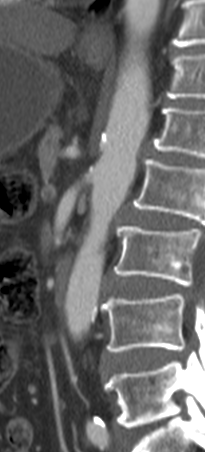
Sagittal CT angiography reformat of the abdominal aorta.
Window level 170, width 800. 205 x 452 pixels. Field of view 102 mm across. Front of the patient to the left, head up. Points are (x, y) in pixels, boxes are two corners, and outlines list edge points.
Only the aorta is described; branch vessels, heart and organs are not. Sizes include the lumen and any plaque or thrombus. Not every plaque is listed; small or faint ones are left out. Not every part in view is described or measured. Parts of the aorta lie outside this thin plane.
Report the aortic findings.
Aorta from the descending thoracic part to the abdominal part outline (123, 0) (163, 0) (146, 47) (153, 120) (131, 188) (108, 223) (105, 280) (93, 322) (76, 338) (65, 322) (65, 282) (90, 220) (85, 175) (98, 157) (95, 137) (109, 115) (113, 60) (124, 48): single lumen, without aneurysm or stenosis, up to about 23 mm wide on this picture. Lumen: outline (135, 54) (145, 74) (147, 121) (135, 152) (133, 177) (107, 222) (99, 247) (102, 262) (91, 320) (74, 333) (65, 305) (69, 280) (92, 226) (94, 185) (85, 175) (103, 155) (101, 142) (110, 136) (107, 126) (119, 79). Non-calcified plaque or thrombus: (90, 186); (102, 278); (104, 249). Calcified plaque: (95, 309); (103, 136).